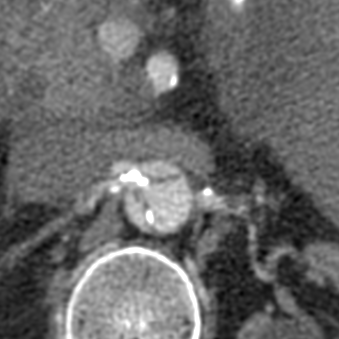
Transverse CT angiogram image through the aorta.
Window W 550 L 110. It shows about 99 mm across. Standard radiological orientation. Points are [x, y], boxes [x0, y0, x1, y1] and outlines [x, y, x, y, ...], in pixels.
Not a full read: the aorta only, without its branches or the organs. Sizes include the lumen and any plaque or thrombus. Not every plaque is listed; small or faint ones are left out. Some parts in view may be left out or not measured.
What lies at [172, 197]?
True lumen of the aorta.
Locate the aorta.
[108, 163, 201, 231].
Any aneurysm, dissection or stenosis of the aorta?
Dissected, with a true and a false lumen.
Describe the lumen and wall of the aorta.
True lumen: [172, 197], on the left posterior side. False lumen: [118, 167], on the right anterior side; [135, 210], on the right posterior side; [158, 169], on the anterior side. Calcified plaque: [114, 189], along the right wall; [133, 175], on the right anterior side; [149, 216], on the posterior side.
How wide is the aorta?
28 x 19 mm.